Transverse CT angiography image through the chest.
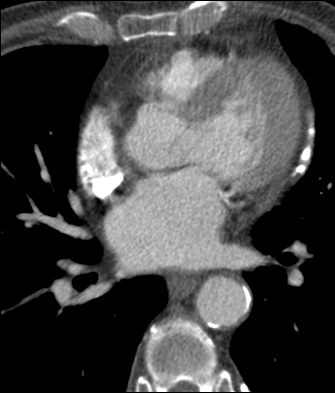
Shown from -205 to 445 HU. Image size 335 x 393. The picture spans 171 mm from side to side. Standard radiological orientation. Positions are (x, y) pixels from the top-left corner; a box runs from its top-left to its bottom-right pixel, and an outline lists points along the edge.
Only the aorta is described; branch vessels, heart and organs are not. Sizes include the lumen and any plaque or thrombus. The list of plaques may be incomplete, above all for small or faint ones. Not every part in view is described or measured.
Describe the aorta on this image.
Descending aorta outline (213, 278) (226, 278) (242, 284) (251, 293) (248, 311) (231, 324) (208, 325) (199, 312) (198, 297) (204, 285): single lumen, without aneurysm or stenosis, about 26 mm across. Contrast-filled lumen: about 230 HU. Calcified plaque: (211, 325), along the right posterior wall; (248, 298), along the left wall.